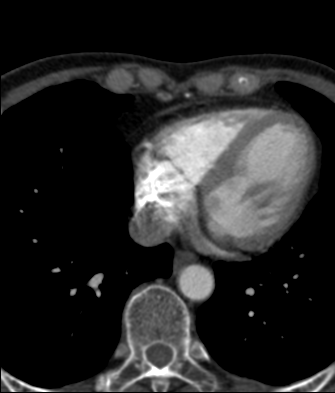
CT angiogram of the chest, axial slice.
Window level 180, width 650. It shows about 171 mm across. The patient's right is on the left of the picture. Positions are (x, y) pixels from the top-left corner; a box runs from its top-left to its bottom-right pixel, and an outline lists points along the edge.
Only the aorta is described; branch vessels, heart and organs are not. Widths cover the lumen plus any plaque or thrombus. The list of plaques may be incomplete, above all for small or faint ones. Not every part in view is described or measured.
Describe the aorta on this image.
Descending thoracic aorta: (181, 266)-(211, 298)
- finding: no aneurysm, dissection or stenosis
- size: measuring 17 by 16 mm